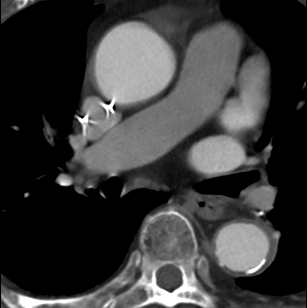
Axial CT angiogram image of the chest.
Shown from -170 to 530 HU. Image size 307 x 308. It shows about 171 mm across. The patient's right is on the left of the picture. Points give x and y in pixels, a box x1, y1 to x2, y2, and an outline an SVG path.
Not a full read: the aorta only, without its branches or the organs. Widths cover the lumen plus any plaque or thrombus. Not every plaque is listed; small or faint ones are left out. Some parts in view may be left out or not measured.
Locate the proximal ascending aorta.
Outline M126 24L142 26L155 33L167 46L171 54L173 68L168 81L158 91L145 98L121 103L112 97H108L102 91L96 75V55L103 39L114 28Z.
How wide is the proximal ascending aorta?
44 x 43 mm.
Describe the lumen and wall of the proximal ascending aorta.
Contrast-filled lumen: about 320 HU.
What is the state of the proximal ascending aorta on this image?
Wider than usual; no dissection or stenosis.
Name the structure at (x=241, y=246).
Contrast-filled lumen of the descending thoracic aorta.
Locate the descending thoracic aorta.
Outline M232 224L255 226L267 239L268 248L264 255V264L255 273L234 270L220 263L217 254V237L224 228Z.
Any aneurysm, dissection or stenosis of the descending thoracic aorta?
Single lumen, without aneurysm or stenosis.
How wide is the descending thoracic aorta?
Measuring 30 by 27 mm.
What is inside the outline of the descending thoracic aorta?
Contrast-filled lumen: about 300 HU. Calcified plaque: (x=252, y=270), on the left posterior side; (x=263, y=261), on the left posterior side.